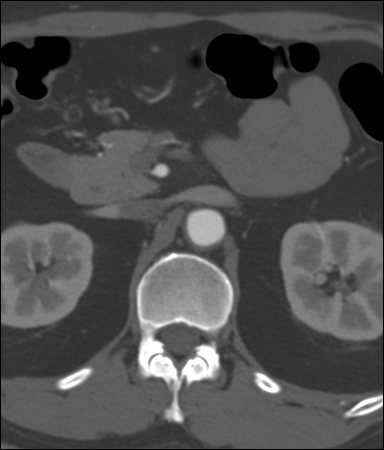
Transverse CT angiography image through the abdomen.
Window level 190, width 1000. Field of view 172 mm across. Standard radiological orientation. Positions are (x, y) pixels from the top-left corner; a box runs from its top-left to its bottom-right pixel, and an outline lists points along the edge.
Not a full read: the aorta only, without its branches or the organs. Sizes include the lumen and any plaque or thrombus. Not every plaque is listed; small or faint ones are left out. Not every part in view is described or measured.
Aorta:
Abdominal aorta outline (197, 210) (213, 210) (222, 217) (224, 234) (216, 242) (198, 245) (188, 235) (188, 217): no aneurysm, dissection or stenosis, diameter about 17 mm.
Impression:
No aneurysm, dissection or stenosis here.